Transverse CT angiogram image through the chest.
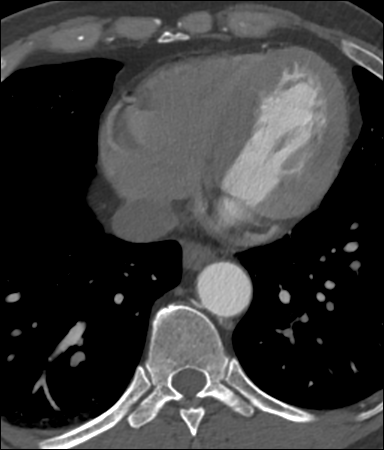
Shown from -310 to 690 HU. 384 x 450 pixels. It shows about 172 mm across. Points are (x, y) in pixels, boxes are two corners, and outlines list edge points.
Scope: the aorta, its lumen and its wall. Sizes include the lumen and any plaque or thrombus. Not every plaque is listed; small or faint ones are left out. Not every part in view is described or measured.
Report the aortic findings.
Descending thoracic aorta outline (216, 263) (233, 264) (249, 282) (248, 302) (240, 311) (227, 317) (219, 317) (210, 311) (201, 303) (198, 293) (200, 274) (207, 266): not aneurysmal, dissected or narrowed, about 24 mm across.